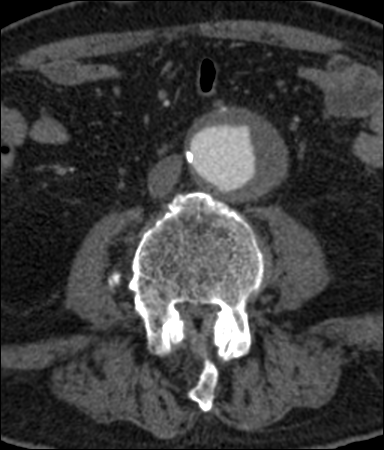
Axial CT angiography image of the abdomen.
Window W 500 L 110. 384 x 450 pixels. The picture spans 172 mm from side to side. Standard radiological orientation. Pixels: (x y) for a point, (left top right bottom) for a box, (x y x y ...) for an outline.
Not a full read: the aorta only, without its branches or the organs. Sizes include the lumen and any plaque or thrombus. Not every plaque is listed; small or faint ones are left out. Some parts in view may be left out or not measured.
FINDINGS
Abdominal aorta outline (222 105 241 107 256 113 263 117 279 136 284 152 284 167 278 180 260 194 248 198 229 198 213 194 198 182 188 163 186 141 189 132 207 113): aneurysmal dilatation, diameter about 43 mm. Patent lumen: outline (223 125 236 128 246 126 254 156 252 176 241 186 228 191 221 191 195 170 195 153 191 149 192 138 198 132), on the right side, about 210 HU. Non-calcified wall material: outline (197 176 216 186 221 195 207 191 198 182), on the right posterior side; (268 155), on the left side. Wall calcification: (190 156), along the right wall.
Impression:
Aneurysm of the abdominal aorta. Calcified plaque and non-calcified plaque or thrombus.